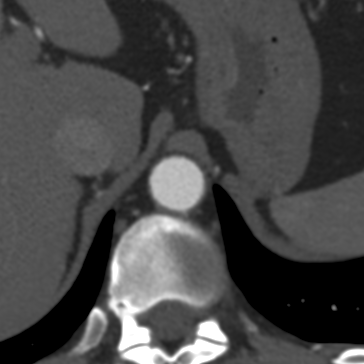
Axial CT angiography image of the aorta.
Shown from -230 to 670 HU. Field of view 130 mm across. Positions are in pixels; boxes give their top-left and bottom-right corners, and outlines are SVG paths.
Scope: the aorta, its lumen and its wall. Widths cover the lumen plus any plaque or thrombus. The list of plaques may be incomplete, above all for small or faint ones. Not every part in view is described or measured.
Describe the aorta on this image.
Aorta: x1=150 y1=158 x2=203 y2=211
- finding: normal
- size: 20 x 19 mm